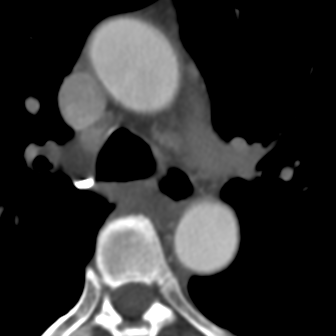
CT angiogram of the chest, axial slice.
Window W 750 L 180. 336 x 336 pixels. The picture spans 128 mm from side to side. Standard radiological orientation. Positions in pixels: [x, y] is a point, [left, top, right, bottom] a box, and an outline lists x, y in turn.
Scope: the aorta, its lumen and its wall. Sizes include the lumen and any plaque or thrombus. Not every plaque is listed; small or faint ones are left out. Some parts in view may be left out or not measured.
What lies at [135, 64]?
Patent lumen of the ascending aorta.
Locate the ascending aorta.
Outline [114, 20, 139, 21, 152, 27, 169, 44, 175, 55, 176, 86, 171, 98, 162, 107, 133, 109, 118, 100, 98, 76, 91, 59, 91, 43, 95, 34].
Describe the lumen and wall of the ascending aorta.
Patent lumen: about 300 HU.
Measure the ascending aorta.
About 29 mm wide, cut at a slant.
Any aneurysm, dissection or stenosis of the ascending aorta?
Not aneurysmal, dissected or narrowed.
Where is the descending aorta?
Outline [197, 203, 219, 203, 235, 221, 235, 249, 222, 265, 211, 271, 188, 267, 176, 253, 177, 227, 183, 215].
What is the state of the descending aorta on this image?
Not aneurysmal, dissected or narrowed.
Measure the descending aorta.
Measuring 27 by 23 mm.
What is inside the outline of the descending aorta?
Patent lumen: about 340 HU.